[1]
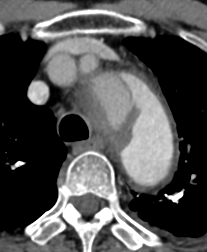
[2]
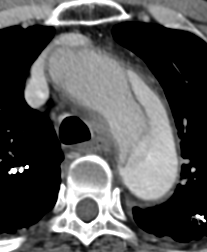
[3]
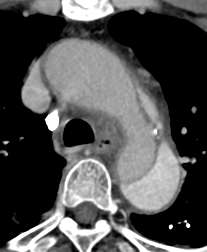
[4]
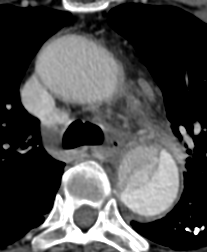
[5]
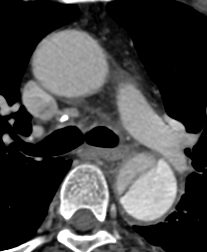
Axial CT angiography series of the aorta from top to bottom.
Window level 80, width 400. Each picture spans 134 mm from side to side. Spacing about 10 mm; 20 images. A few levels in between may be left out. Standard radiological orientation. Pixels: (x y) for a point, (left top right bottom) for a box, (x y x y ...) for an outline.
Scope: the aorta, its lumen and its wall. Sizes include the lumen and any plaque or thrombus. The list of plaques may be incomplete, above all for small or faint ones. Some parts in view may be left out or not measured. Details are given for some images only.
Image 3. Aortic arch outline (71 39 95 43 111 53 119 60 131 84 153 103 161 124 159 136 172 151 179 169 177 188 159 209 135 206 121 189 118 162 128 136 120 120 99 108 64 99 48 79 48 55 55 46): partly dissected, seen along its length, about 39 mm in width. True lumen: (94 73). False lumen: (149 107); (155 188).
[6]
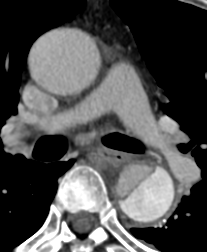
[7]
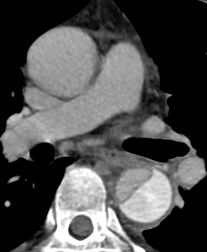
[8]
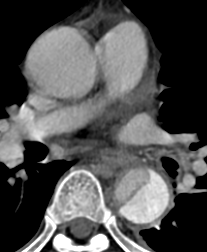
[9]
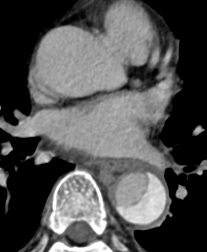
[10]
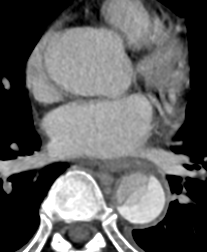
Image 7. Proximal ascending aorta (28 28 93 94): mildly dilated, measuring 43 by 42 mm. Descending aorta (117 167 172 222): dissection, with two lumens, measuring 37 by 36 mm. True lumen: (128 180), on the right anterior side. False lumen: (150 201), on the left posterior side, about 210 HU.
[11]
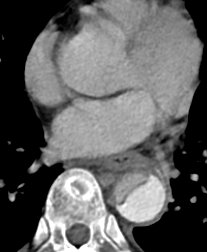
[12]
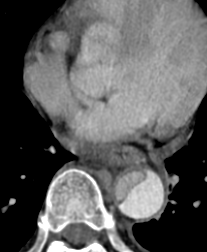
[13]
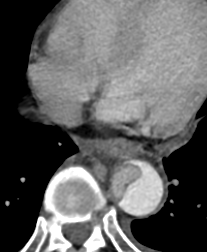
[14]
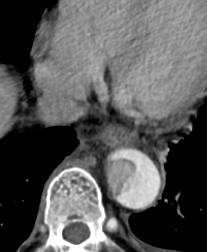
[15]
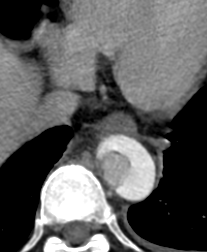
Image 13. Descending aorta (113 160 162 215): dissection, measuring 37 by 32 mm. True lumen: (127 173), along the right anterior wall. False lumen: (144 195), on the left posterior side, about 200 HU.
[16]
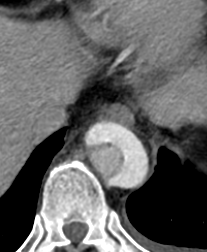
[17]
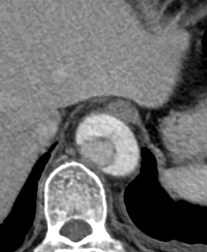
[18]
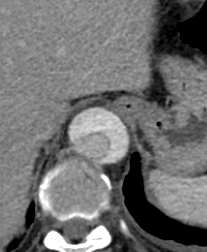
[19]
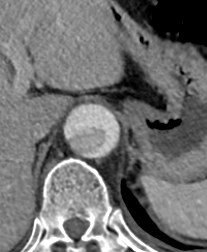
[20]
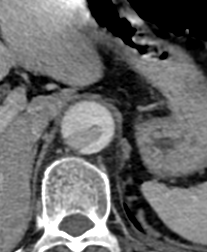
Image 20. Descending aorta (62 102 114 153): dissected, with a true and a false lumen, measuring 34 by 33 mm. True lumen: (75 141), on the right posterior side. False lumen: (83 115), nearly circumferential, about 170 HU.
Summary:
Dissection of the aortic arch and descending aorta, seen from images 1 to 20, widest on image 4 (short axis about 40 mm). Dilatation of the ascending aorta, seen on image 5. The ascending aorta is spared: Stanford type B.